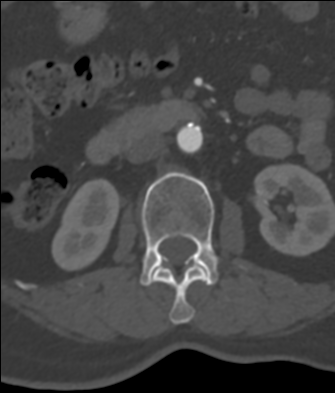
Transverse CT angiography image through the abdomen.
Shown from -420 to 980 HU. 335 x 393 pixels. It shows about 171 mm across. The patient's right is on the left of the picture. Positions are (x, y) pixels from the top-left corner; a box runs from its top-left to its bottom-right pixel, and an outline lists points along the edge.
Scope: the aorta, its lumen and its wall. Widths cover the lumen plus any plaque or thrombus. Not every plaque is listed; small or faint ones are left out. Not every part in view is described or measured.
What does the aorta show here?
Abdominal aorta (177, 123)-(202, 151): no aneurysm, dissection or stenosis, diameter about 14 mm. Contrast-filled lumen: about 550 HU. Calcified plaque: (190, 125), on the anterior side; (197, 128), on the left anterior side.